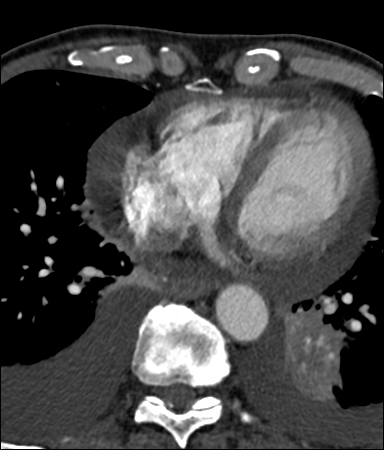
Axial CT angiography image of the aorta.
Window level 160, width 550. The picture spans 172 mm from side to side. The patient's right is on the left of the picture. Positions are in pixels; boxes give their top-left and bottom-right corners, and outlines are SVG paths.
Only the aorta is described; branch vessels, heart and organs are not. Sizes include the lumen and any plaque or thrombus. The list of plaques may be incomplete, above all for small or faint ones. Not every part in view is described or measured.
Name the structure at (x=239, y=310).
Patent lumen of the aorta.
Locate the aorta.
x1=218 y1=287 x2=266 y2=338.
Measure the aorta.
Measuring 25 by 21 mm.
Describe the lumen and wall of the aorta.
Patent lumen: near 240 HU.
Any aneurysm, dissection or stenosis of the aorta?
Single lumen, without aneurysm or stenosis.